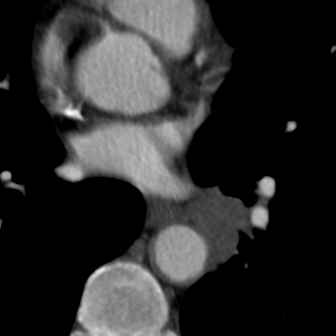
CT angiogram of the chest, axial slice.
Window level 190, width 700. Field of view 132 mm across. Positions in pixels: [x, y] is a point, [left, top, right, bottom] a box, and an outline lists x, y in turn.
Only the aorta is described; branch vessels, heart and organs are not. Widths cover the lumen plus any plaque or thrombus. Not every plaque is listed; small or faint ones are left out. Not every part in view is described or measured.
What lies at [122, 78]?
Lumen of the proximal ascending aorta.
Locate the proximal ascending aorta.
Outline [108, 31, 140, 36, 161, 64, 167, 82, 167, 95, 150, 111, 126, 114, 118, 109, 104, 109, 81, 91, 78, 69, 87, 62, 88, 51].
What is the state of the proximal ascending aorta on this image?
Single lumen, without aneurysm or stenosis.
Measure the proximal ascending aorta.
About 31 mm wide, cut at a slant.
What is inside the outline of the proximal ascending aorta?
Lumen: about 260 HU.
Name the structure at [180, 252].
Lumen of the descending thoracic aorta.
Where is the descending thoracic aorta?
Outline [170, 226, 190, 228, 210, 247, 210, 262, 205, 273, 187, 285, 171, 285, 151, 267, 150, 240].
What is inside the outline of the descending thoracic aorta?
Lumen: [180, 252]. Non-calcified wall material: [154, 265], on the right posterior side.
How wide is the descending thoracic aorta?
Diameter about 24 mm.
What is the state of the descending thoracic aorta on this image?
Not aneurysmal, dissected or narrowed.